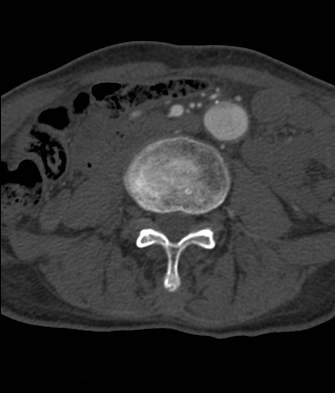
Axial CT angiogram image of the abdomen.
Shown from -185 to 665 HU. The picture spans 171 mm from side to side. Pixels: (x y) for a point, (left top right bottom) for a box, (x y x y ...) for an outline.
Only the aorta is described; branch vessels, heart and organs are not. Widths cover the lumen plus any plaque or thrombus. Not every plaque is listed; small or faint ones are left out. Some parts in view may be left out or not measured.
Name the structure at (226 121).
Contrast-filled lumen of the abdominal aorta.
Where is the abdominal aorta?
(204 102 247 139).
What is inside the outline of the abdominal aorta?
Contrast-filled lumen: near 260 HU.
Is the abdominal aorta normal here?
Not aneurysmal, dissected or narrowed.
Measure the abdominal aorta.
23 x 19 mm.